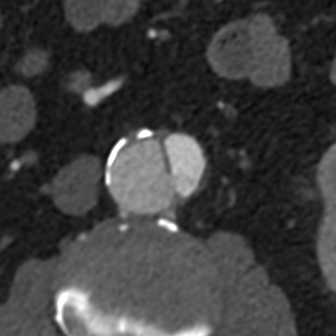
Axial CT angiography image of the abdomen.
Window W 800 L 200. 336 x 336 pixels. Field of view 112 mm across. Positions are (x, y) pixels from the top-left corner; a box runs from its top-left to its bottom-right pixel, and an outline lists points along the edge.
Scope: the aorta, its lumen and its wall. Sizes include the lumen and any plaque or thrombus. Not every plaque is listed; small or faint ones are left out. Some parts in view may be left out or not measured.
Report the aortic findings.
Abdominal aorta: (104, 130)-(203, 212)
- finding: dissection
- size: 34 x 27 mm
- true lumen: outline (169, 134) (186, 134) (201, 149) (203, 170) (197, 188) (189, 196) (182, 197) (172, 191) (172, 165) (164, 147) (164, 139), along the left wall, about 370 HU
- false lumen: outline (148, 139) (159, 143) (165, 171) (171, 174) (171, 202) (165, 210) (157, 212) (126, 211) (110, 192) (114, 165) (124, 149), along the right posterior wall, about 250 HU
- wall calcification: (145, 133), along the right anterior wall